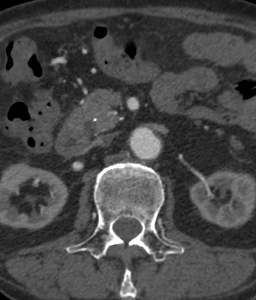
Transverse CT angiography image through the aorta.
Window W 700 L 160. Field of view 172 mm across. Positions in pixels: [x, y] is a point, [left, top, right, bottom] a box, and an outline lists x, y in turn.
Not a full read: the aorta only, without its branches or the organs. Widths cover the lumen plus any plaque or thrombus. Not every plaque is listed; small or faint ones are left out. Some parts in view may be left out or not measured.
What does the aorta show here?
[{"segment": "aorta", "location": "[129, 127, 161, 159]", "finding": "single lumen, without aneurysm or stenosis", "size": "24 x 21 mm"}]